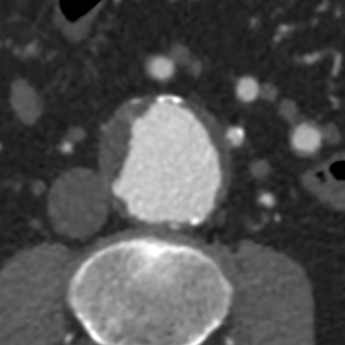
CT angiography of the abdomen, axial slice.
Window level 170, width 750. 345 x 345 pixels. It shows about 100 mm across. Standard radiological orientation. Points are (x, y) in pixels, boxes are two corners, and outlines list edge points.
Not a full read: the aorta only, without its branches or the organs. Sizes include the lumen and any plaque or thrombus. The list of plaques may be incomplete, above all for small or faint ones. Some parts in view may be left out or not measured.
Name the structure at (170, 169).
Patent lumen of the abdominal aorta.
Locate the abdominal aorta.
(102, 95)-(234, 232).
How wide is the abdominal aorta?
Measuring 41 by 38 mm.
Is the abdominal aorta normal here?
Aneurysmal.
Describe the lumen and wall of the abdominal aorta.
Patent lumen: (170, 169). Non-calcified plaque or thrombus: outline (148, 95) (154, 95) (154, 102) (131, 122) (128, 153) (119, 176) (110, 182) (102, 165) (106, 128) (123, 106), on the right anterior side; (162, 227), on the posterior side; outline (193, 100) (218, 118) (228, 138) (223, 142) (234, 152) (234, 178) (218, 208) (214, 207) (212, 196) (221, 185) (219, 155) (208, 130) (189, 109), along the left wall. Calcified plaque: (176, 99), on the anterior side; (195, 220), on the left posterior side.